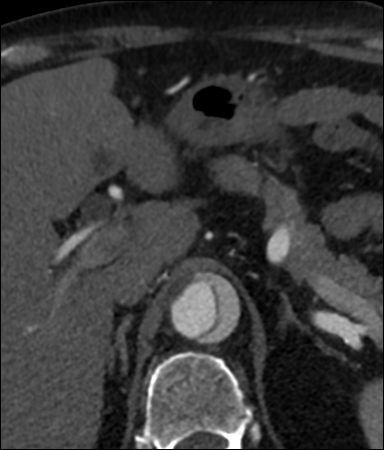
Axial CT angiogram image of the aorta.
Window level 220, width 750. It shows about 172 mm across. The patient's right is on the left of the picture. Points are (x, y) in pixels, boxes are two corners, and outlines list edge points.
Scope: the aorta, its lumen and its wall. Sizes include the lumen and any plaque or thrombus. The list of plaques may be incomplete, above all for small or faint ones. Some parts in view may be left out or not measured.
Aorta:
Aorta (173, 275)-(237, 341): dissection, with two lumens, measuring 31 by 28 mm. True lumen: outline (203, 280) (213, 294) (215, 318) (209, 329) (197, 336) (187, 336) (181, 333) (173, 322) (173, 304) (189, 285), along the right wall, near 340 HU. False lumen: outline (212, 276) (219, 276) (231, 286) (237, 298) (237, 317) (227, 335) (216, 341) (204, 341) (222, 321) (218, 317) (221, 301), along the left wall, near 240 HU.
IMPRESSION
Dissection of the aorta.